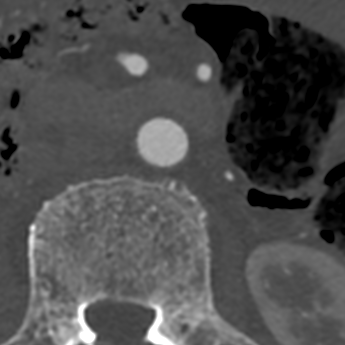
Axial CT angiogram image of the abdomen.
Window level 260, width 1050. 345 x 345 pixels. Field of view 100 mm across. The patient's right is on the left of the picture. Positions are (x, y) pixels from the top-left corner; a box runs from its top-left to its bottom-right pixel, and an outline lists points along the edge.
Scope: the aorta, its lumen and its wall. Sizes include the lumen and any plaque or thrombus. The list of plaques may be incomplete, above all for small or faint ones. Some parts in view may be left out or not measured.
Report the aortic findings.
Abdominal aorta (140, 121)-(185, 163): single lumen, without aneurysm or stenosis, 14 x 12 mm.